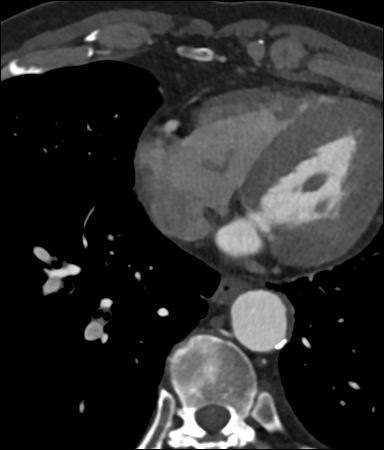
Transverse CT angiogram image through the chest.
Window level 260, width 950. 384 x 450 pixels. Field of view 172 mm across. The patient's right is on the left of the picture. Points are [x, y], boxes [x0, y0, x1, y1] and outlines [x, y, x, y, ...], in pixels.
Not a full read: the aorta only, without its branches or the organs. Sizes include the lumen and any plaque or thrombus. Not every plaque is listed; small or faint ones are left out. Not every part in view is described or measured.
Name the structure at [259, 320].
Contrast-filled lumen of the descending aorta.
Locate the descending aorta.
[233, 291, 291, 350].
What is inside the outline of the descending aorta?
Contrast-filled lumen: near 450 HU. Non-calcified wall material: [288, 315], on the left side. Wall calcification: [279, 345], along the left posterior wall.
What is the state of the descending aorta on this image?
Single lumen, without aneurysm or stenosis.
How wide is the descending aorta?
Diameter about 27 mm.